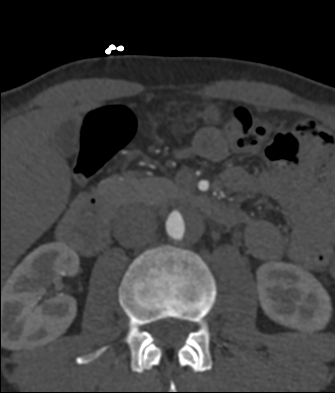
CT angiography of the abdomen, axial slice.
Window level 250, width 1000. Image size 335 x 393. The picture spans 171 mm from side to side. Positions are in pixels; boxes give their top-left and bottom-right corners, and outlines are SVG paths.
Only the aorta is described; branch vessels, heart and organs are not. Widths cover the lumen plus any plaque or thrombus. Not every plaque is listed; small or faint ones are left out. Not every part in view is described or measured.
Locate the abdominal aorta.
Outline M178 206H192L203 217V231L191 243L175 241L166 230V218Z.
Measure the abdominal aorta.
Measuring 20 by 19 mm.
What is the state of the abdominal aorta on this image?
Dissection.
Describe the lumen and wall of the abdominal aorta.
True lumen: (x=175, y=226), on the right side. Non-calcified plaque or thrombus: outline M178 206H192L203 217V231L191 243L180 242L185 233V222L181 212L176 209Z, along the left wall, about 60 HU.